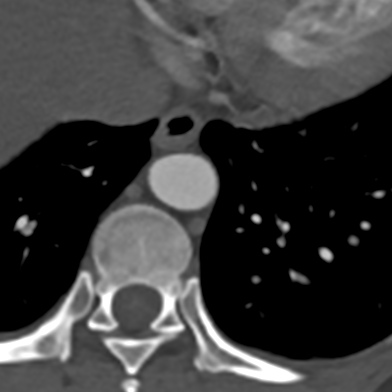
CT angiogram of the chest, axial slice.
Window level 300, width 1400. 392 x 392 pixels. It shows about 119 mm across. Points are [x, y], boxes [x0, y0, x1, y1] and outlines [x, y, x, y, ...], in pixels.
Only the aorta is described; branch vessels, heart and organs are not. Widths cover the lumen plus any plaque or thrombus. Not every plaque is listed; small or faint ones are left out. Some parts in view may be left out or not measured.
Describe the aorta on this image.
Descending thoracic aorta: outline [171, 156, 192, 156, 210, 167, 214, 188, 200, 206, 174, 206, 153, 189, 153, 166]
- finding: unremarkable
- size: 20 x 16 mm
- contrast-filled lumen: near 490 HU